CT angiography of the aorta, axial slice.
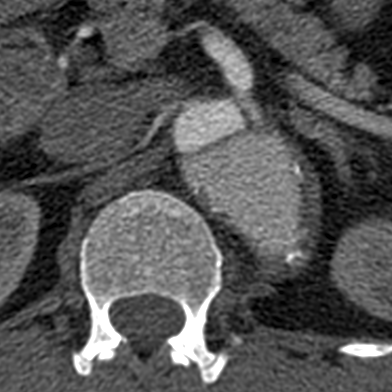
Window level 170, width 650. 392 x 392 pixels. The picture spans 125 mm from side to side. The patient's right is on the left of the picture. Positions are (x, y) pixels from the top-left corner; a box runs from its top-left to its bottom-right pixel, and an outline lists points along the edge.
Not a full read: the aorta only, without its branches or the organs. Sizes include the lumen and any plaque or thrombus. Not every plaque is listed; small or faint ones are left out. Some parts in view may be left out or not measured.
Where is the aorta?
(166, 75)-(319, 277).
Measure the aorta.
Seen along its length, about 34 mm in width.
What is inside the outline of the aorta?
True lumen: (193, 134). False lumen: outline (247, 134) (275, 136) (282, 145) (277, 152) (289, 154) (299, 195) (292, 229) (299, 238) (290, 253) (271, 253) (261, 245) (264, 237) (236, 225) (230, 209) (213, 209) (209, 191) (221, 177) (217, 171) (198, 178) (199, 188) (185, 179) (184, 160) (197, 161), near 190 HU. Non-calcified wall material: outline (239, 233) (252, 239) (259, 254) (282, 254) (281, 263) (289, 269) (296, 260) (308, 259) (309, 263) (293, 275) (264, 275) (242, 255); outline (241, 109) (248, 110) (255, 126) (263, 123) (261, 115) (265, 114) (275, 128) (273, 134) (245, 133) (244, 123) (249, 120) (240, 114); outline (308, 174) (315, 174) (319, 185) (319, 213) (305, 217) (312, 225) (319, 224) (316, 248) (311, 246) (314, 234) (303, 227) (297, 215) (301, 203) (299, 184).
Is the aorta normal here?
Dissection.